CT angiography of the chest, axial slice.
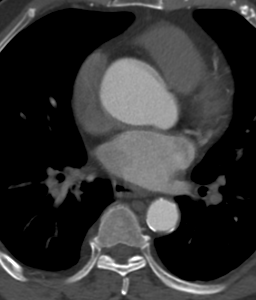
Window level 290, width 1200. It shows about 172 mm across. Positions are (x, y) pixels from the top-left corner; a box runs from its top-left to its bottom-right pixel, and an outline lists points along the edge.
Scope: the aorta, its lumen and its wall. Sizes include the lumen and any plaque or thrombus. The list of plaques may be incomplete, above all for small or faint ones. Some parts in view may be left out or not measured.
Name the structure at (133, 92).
Patent lumen of the proximal ascending aorta.
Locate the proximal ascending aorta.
(100, 58)-(177, 128).
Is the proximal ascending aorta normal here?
Aneurysm.
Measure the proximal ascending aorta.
Measuring 58 by 41 mm.
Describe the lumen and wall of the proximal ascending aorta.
Patent lumen: about 460 HU.
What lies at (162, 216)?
Patent lumen of the descending aorta.
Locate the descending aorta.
(145, 197)-(179, 233).
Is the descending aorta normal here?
Single lumen, without aneurysm or stenosis.
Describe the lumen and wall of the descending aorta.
Patent lumen: outline (158, 199) (163, 203) (167, 200) (177, 210) (177, 220) (175, 224) (167, 230) (157, 230) (150, 223) (146, 215) (152, 202). Wall calcification: (151, 227), along the right posterior wall.
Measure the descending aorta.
About 24 mm across.